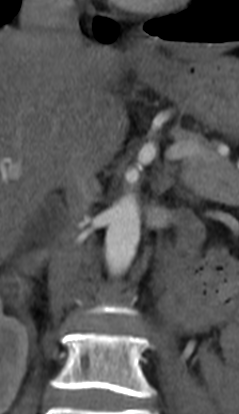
Coronal CT angiogram reformat of the abdominal aorta.
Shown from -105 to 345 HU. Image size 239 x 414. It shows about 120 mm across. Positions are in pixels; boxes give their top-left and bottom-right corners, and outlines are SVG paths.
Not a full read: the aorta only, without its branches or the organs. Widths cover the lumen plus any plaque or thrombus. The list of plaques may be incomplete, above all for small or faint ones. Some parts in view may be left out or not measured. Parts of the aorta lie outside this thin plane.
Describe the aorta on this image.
[{"segment": "abdominal aorta", "location": "outline M125 197H132L135 203L138 219L137 239L128 263L123 269L113 271L107 252L106 238L110 228L108 221L111 210Z", "finding": "not aneurysmal, dissected or narrowed", "size": "greatest width here about 15 mm"}]